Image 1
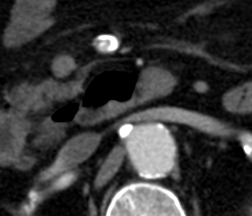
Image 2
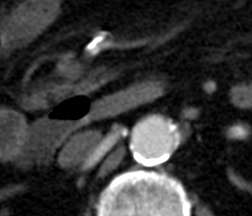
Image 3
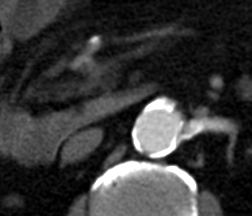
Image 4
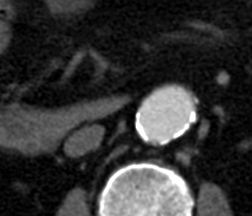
CT angiogram of the aorta, axial stack going downward.
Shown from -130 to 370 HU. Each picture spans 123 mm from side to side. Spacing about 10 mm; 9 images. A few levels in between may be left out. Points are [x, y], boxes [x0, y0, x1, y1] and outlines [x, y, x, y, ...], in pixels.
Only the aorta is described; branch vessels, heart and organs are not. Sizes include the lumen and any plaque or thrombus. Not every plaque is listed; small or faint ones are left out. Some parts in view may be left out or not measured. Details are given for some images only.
Image 1. Aorta [125, 124, 175, 178]: mild dilatation, measuring 28 by 24 mm. Wall calcification: [148, 176], on the posterior side; [160, 126], on the left anterior side.
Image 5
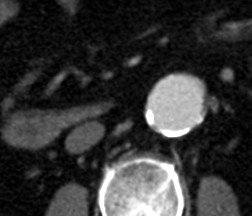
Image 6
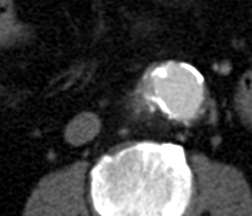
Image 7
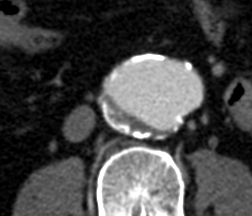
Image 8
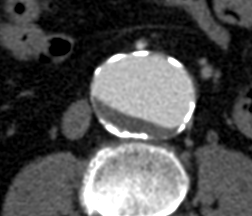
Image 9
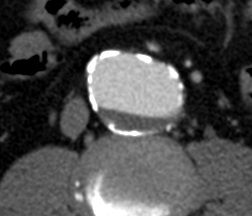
Image 9. Abdominal aorta [87, 50, 182, 137]: aneurysmal, short axis about 41 mm (oblique cut). Contrast-filled lumen: [131, 86]. Non-calcified plaque or thrombus: [130, 122], on the posterior side. Wall calcification: [104, 54], on the right anterior side; [134, 133], on the posterior side; [142, 57], on the anterior side.
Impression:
Aneurysm of the abdominal aorta, seen from images 6 to 9, widest on image 8 (short axis about 44 mm). Mild dilatation of the aorta, seen on image 1. Calcified plaque and non-calcified plaque or thrombus.